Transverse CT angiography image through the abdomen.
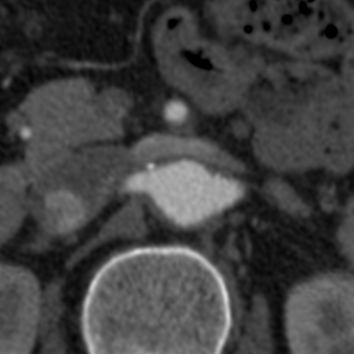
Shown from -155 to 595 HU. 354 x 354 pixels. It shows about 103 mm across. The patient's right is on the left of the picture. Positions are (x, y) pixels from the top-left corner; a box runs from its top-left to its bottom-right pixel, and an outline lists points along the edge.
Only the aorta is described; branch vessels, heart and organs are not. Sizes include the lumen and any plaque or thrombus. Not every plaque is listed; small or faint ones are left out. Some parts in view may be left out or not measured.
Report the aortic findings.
Abdominal aorta: (149, 160)-(217, 224)
- finding: not aneurysmal, dissected or narrowed
- size: about 20 mm across